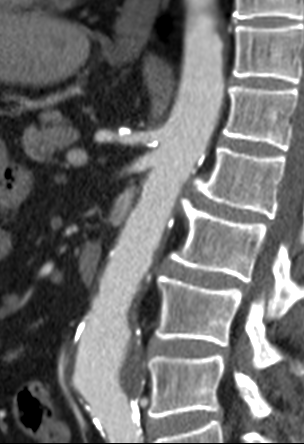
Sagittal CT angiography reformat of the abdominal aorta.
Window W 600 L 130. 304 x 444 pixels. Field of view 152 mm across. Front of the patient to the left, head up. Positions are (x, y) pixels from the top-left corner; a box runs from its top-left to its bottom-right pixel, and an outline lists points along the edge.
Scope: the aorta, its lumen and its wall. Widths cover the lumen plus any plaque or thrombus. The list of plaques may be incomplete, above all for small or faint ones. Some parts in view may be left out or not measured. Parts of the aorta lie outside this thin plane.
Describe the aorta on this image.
Aorta from the descending thoracic part to the abdominal part: outline (184, 0) (216, 0) (223, 11) (229, 37) (228, 60) (221, 64) (221, 110) (203, 160) (173, 202) (173, 223) (149, 283) (140, 298) (131, 298) (103, 275) (106, 256) (139, 203) (157, 131) (179, 96) (184, 4) (191, 2)
- finding: no aneurysm, dissection or stenosis
- size: greatest width here about 26 mm
- non-calcified plaque or thrombus: outline (143, 276) (148, 279) (149, 283) (144, 286) (138, 297) (136, 291); outline (166, 225) (168, 227) (167, 239) (164, 241) (155, 269) (149, 271) (153, 251) (157, 248); outline (209, 0) (215, 0) (213, 2) (218, 5) (217, 10) (222, 12) (221, 17) (224, 19) (223, 24) (227, 31) (224, 34) (227, 37) (227, 59) (224, 61) (221, 59) (222, 42) (214, 32) (214, 22) (209, 14) (200, 10)
- wall calcification: (112, 253); (155, 143); (170, 223); (200, 161)
Abdominal aorta: (63, 274)-(145, 442)
- finding: aneurysmal dilatation
- size: up to about 38 mm wide on this picture
- patent lumen: outline (103, 277) (131, 299) (125, 312) (129, 338) (117, 370) (117, 382) (126, 396) (129, 420) (139, 435) (137, 442) (109, 440) (99, 414) (90, 413) (90, 402) (72, 379) (80, 337) (91, 315) (93, 300) (99, 295)
- non-calcified plaque or thrombus: outline (74, 341) (78, 342) (77, 354) (74, 372) (69, 380) (63, 376) (63, 367) (68, 357) (68, 350); (96, 292); outline (134, 294) (139, 299) (132, 317) (136, 324) (134, 332) (138, 336) (136, 340) (140, 346) (141, 355) (145, 357) (145, 370) (140, 376) (140, 392) (128, 398) (118, 382) (118, 370) (122, 366) (125, 347) (130, 338) (131, 332) (127, 324) (126, 312) (129, 310)
- wall calcification: (80, 328); (96, 422); (137, 415); (138, 332)